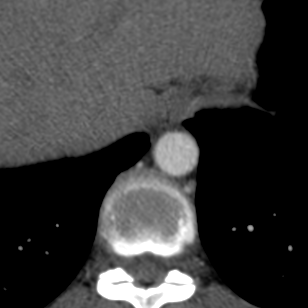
Transverse CT angiography image through the aorta.
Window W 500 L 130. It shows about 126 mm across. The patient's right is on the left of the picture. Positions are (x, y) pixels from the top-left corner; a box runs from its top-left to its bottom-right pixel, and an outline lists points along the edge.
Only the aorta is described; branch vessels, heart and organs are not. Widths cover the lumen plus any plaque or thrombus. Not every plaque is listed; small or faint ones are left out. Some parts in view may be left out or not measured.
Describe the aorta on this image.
Aorta (155, 133)-(196, 175): unremarkable, diameter about 18 mm. Contrast-filled lumen: about 230 HU.